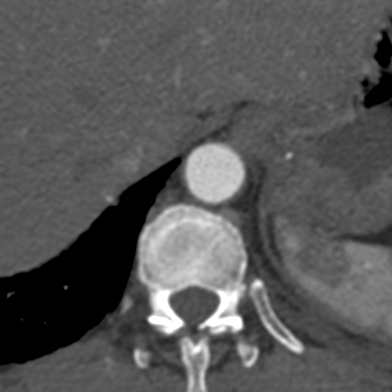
CT angiogram of the aorta, axial slice.
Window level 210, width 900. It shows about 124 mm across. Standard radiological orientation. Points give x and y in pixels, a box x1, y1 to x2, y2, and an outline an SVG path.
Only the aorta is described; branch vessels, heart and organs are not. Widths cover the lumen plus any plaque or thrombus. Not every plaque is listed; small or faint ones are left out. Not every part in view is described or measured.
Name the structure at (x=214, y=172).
Contrast-filled lumen of the aorta.
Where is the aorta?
x1=185 y1=143 x2=243 y2=201.
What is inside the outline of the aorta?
Contrast-filled lumen: near 440 HU.
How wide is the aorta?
About 19 mm across.
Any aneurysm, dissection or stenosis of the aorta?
Not aneurysmal, dissected or narrowed.